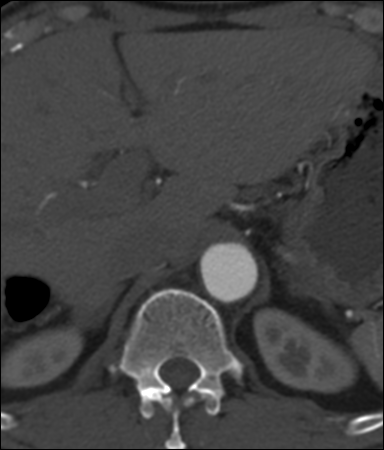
CT angiogram of the aorta, axial slice.
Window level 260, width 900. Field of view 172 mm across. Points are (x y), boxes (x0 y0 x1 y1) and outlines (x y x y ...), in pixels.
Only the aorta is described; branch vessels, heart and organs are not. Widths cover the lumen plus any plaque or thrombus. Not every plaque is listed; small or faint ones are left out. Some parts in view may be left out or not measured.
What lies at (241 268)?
Contrast-filled lumen of the aorta.
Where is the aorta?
(204 246 254 299).
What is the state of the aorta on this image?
No aneurysm, dissection or stenosis.
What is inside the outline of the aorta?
Contrast-filled lumen: about 380 HU.
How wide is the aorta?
Diameter about 24 mm.